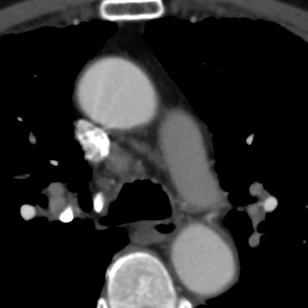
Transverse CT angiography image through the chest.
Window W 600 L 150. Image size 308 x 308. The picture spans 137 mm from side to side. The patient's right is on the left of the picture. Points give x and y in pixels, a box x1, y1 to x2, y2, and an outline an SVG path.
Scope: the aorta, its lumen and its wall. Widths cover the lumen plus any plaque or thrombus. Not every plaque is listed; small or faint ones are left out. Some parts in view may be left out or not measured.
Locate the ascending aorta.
Outline M107 58H118L133 64L151 85L154 108L144 122L128 128H106L93 120L81 105V79L90 67Z.
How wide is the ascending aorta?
Diameter about 33 mm.
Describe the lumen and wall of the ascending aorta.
Contrast-filled lumen: about 260 HU.
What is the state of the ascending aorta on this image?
Single lumen, without aneurysm or stenosis.
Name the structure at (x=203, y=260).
Contrast-filled lumen of the descending aorta.
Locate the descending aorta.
Outline M194 225H202L212 231L231 253L232 275L214 292L200 293L190 289L180 278L174 264L173 248L177 239Z.
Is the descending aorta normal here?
Single lumen, without aneurysm or stenosis.
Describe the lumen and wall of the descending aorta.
Contrast-filled lumen: about 240 HU.
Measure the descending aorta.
About 28 mm across.